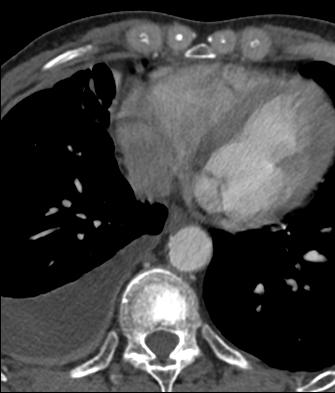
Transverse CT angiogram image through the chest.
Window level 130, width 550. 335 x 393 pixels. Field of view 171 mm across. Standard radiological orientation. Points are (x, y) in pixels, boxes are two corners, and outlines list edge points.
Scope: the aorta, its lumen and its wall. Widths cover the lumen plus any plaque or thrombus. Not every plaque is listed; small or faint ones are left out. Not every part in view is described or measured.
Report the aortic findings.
Descending thoracic aorta (166, 227)-(211, 271): not aneurysmal, dissected or narrowed, measuring 23 by 23 mm.